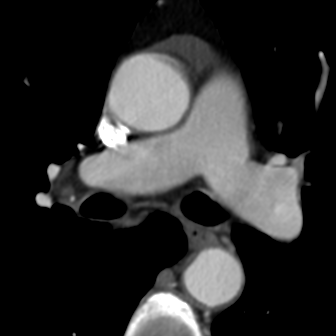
Axial CT angiography image of the chest.
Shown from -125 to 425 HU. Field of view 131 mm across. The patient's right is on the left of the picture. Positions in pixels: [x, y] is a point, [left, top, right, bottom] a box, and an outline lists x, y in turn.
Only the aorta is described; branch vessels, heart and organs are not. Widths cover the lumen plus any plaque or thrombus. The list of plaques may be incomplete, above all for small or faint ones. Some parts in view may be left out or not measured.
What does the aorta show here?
Ascending aorta outline [140, 54, 154, 56, 168, 65, 187, 89, 187, 104, 180, 117, 162, 129, 136, 127, 125, 117, 117, 115, 109, 101, 119, 70, 124, 63]: not aneurysmal, dissected or narrowed, diameter about 29 mm.
Descending aorta outline [202, 247, 217, 248, 228, 254, 240, 271, 240, 293, 218, 307, 195, 304, 186, 295, 179, 280, 181, 267]: no aneurysm, dissection or stenosis, 24 x 23 mm.